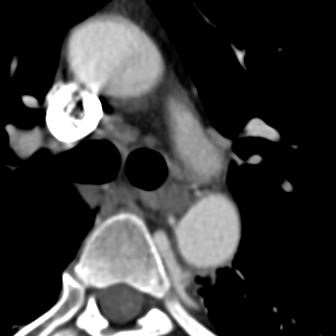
Transverse CT angiogram image through the chest.
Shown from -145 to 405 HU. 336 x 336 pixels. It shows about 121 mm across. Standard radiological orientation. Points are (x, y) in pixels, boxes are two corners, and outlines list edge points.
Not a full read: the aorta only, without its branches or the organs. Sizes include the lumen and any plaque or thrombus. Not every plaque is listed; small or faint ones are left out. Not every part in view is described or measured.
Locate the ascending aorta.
(69, 20)-(161, 95).
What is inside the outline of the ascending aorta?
Patent lumen: near 270 HU.
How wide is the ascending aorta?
Short axis about 27 mm (oblique cut).
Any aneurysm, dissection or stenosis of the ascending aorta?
No aneurysm, dissection or stenosis.
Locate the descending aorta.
(176, 194)-(237, 266).
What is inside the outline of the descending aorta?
Patent lumen: near 260 HU.
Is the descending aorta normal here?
Single lumen, without aneurysm or stenosis.
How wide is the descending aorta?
26 x 22 mm.